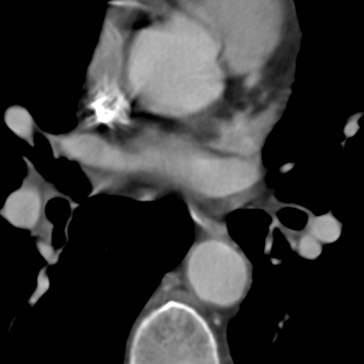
CT angiogram of the chest, axial slice.
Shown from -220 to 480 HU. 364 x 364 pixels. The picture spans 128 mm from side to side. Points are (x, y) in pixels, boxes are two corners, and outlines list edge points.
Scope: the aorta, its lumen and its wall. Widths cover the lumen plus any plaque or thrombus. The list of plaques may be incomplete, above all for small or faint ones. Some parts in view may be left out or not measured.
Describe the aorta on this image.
Proximal ascending aorta (147, 37): no dissection or stenosis seen.
Descending thoracic aorta (190, 243)-(244, 303): single lumen, without aneurysm or stenosis, 21 x 19 mm.